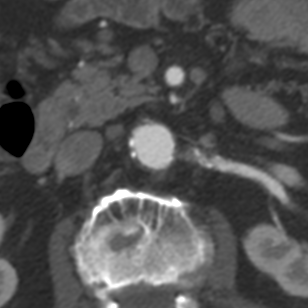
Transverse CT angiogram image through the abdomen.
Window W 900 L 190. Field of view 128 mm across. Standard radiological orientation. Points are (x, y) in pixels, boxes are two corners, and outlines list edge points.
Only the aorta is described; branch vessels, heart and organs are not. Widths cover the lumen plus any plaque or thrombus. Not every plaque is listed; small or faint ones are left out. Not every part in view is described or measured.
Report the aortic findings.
Abdominal aorta: (129, 119)-(172, 168)
- finding: not aneurysmal, dissected or narrowed
- size: 21 x 18 mm
- lumen: outline (159, 125) (170, 134) (172, 150) (167, 163) (157, 168) (144, 163) (137, 155) (133, 137) (139, 127), about 410 HU